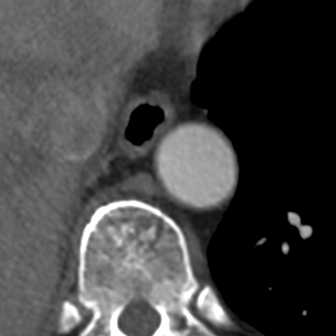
Transverse CT angiography image through the chest.
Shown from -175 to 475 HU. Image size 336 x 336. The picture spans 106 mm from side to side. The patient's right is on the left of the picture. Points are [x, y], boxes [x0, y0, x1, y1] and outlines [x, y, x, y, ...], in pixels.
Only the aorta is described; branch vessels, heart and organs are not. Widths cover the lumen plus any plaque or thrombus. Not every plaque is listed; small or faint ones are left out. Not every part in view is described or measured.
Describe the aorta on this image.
Descending thoracic aorta outline [186, 126, 200, 126, 213, 133, 231, 153, 233, 182, 220, 200, 209, 204, 187, 202, 173, 194, 159, 174, 161, 144]: single lumen, without aneurysm or stenosis, about 24 mm across.